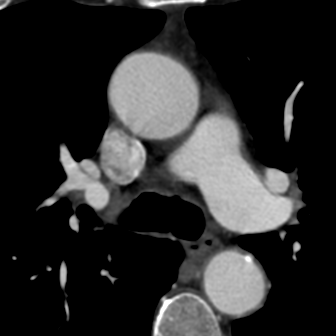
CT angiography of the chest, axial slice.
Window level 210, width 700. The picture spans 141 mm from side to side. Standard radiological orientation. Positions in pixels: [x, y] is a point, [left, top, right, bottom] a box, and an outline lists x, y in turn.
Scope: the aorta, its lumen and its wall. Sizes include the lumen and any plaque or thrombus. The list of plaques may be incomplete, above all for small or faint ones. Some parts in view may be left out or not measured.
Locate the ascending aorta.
[112, 53, 196, 136].
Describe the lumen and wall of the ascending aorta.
Lumen: about 340 HU.
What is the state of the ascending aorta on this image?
Borderline calibre; not dissected or narrowed.
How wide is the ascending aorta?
About 35 mm across.
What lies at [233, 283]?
Lumen of the descending aorta.
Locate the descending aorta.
[205, 252, 262, 312].
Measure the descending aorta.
About 25 mm across.
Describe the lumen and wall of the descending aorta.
Lumen: near 360 HU.
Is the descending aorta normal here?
Single lumen, without aneurysm or stenosis.